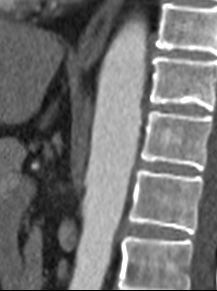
CT angiography of the abdomen, sagittal view.
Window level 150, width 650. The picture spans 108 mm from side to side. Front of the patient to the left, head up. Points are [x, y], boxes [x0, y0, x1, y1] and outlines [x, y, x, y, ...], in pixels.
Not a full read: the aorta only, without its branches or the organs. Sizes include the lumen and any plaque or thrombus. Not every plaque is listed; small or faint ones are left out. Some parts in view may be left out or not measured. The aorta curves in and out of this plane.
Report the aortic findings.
Aorta from the diaphragm to the abdominal part: outline [130, 24, 140, 24, 144, 31, 145, 88, 139, 99, 140, 123, 133, 163, 111, 241, 113, 258, 105, 267, 99, 289, 66, 289, 70, 288, 74, 278, 71, 270, 77, 265, 85, 225, 86, 174, 99, 80, 105, 65, 103, 57]
- finding: single lumen, without aneurysm or stenosis
- size: greatest width here about 23 mm